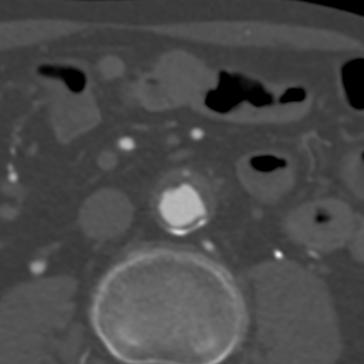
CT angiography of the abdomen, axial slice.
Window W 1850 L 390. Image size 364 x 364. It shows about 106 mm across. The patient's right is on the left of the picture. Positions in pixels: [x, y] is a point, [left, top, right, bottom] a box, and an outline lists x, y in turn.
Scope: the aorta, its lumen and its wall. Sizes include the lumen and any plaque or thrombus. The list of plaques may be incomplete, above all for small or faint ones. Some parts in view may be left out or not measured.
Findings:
Abdominal aorta [153, 174, 209, 235]: thickened wall, lumen only mildly narrowed, measuring 18 by 17 mm. Patent lumen: outline [183, 183, 190, 185, 185, 192, 200, 195, 207, 216, 179, 228, 162, 218, 157, 204, 164, 190], taking 55% of the vessel's area. Non-calcified wall material: outline [169, 174, 179, 174, 183, 182, 153, 195, 157, 184], on the right anterior side; [205, 196], on the left side.
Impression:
Wall thickening (plaque or thrombus) of the abdominal aorta.